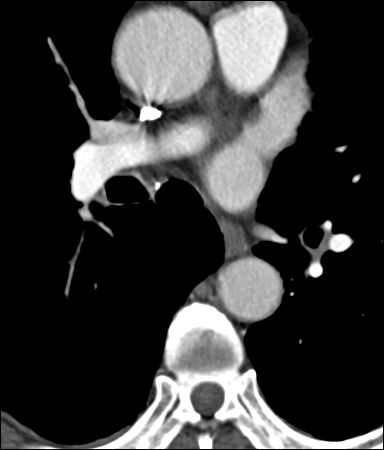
CT angiography of the chest, axial slice.
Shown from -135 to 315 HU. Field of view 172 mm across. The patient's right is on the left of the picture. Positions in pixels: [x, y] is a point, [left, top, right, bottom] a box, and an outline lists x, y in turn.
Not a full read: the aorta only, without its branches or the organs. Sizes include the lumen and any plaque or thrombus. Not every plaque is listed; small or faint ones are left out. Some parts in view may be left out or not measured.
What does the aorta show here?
Ascending aorta [116, 8, 210, 101]: mild dilatation, about 43 mm across. Lumen: near 200 HU.
Descending thoracic aorta [219, 258, 281, 318]: no aneurysm, dissection or stenosis, diameter about 28 mm. Lumen: near 180 HU.